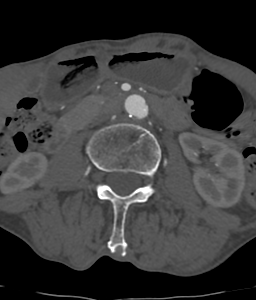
Axial CT angiogram image of the abdomen.
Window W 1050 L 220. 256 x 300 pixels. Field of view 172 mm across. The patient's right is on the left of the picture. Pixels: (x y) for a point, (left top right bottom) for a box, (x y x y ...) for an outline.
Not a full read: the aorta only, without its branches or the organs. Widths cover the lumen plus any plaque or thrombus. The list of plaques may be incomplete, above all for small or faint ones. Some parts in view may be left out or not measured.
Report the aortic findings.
Abdominal aorta outline (132 95 140 96 147 106 146 114 138 119 130 118 125 107 127 98): single lumen, without aneurysm or stenosis, measuring 17 by 15 mm. Wall calcification: (130 115), on the posterior side.